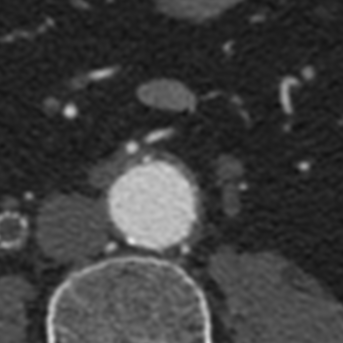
CT angiogram of the abdomen, axial slice.
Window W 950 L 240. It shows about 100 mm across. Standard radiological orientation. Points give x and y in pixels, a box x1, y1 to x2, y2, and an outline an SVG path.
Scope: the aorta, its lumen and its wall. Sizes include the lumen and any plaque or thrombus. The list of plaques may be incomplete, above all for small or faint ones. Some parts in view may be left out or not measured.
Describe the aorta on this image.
Abdominal aorta: outline M146 157H156L197 184L193 198L197 222L191 233L171 248H156L151 243L130 248L125 243V233L111 217V187Z
- finding: mild dilatation
- size: measuring 26 by 25 mm
- wall calcification: (x=131, y=240), along the right posterior wall